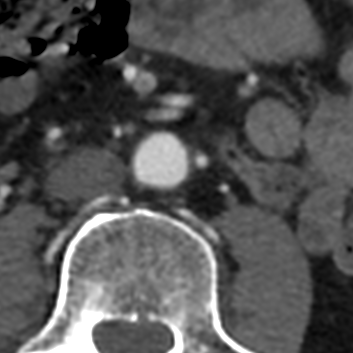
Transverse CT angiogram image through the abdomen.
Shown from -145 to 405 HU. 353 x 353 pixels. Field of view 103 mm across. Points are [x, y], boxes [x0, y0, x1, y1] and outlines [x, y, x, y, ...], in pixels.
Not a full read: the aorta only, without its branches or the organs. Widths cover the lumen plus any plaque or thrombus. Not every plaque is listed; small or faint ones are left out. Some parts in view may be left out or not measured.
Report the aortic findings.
Abdominal aorta outline [157, 133, 172, 135, 185, 150, 185, 175, 173, 185, 145, 183, 135, 173, 137, 150]: single lumen, without aneurysm or stenosis, 16 x 15 mm.